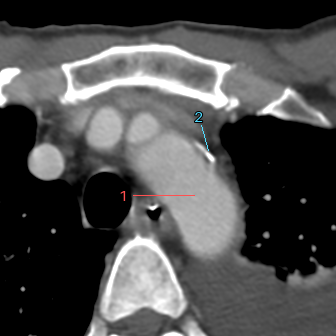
Transverse CT angiography image through the upper chest.
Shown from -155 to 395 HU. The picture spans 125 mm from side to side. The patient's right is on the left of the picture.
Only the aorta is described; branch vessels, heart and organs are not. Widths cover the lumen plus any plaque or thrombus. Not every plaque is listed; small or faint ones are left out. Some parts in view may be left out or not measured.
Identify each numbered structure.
1. Lumen of the aortic arch.
2. Wall calcification in the aortic arch.
No aneurysm, dissection or stenosis here. Atherosclerosis, with calcified plaque.